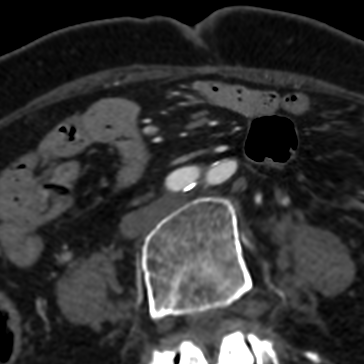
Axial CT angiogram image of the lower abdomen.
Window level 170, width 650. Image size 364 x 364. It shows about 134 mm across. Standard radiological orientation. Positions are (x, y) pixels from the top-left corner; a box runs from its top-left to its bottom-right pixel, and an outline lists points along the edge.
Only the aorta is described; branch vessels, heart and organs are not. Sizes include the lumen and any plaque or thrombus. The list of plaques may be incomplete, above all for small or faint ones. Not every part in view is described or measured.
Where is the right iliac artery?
(168, 168)-(192, 189).
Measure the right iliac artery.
Short axis about 7 mm (oblique cut).
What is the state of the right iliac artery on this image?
Single lumen, without aneurysm or stenosis.
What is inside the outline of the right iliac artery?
Contrast-filled lumen: about 320 HU.
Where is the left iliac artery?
(209, 161)-(232, 182).
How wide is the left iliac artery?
Short axis about 7 mm (oblique cut).
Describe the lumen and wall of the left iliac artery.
Contrast-filled lumen: near 310 HU.
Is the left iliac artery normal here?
Not aneurysmal, dissected or narrowed.